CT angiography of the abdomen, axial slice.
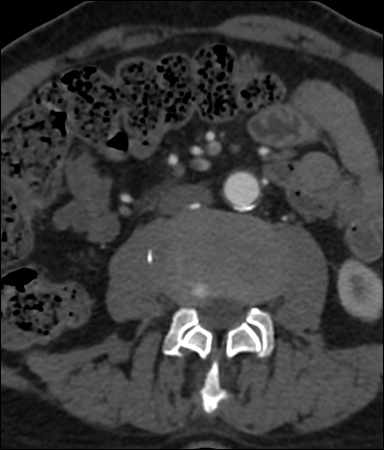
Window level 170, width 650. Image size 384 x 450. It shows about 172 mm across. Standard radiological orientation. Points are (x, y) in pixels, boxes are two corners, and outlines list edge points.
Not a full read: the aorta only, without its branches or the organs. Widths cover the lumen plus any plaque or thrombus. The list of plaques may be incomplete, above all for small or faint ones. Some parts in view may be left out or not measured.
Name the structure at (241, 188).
Patent lumen of the abdominal aorta.
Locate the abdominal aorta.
(225, 173)-(258, 210).
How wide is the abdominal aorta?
Measuring 18 by 15 mm.
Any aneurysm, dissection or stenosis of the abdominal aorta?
No aneurysm, dissection or stenosis.
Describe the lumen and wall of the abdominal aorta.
Patent lumen: about 280 HU. Wall calcification: (248, 208), on the posterior side.